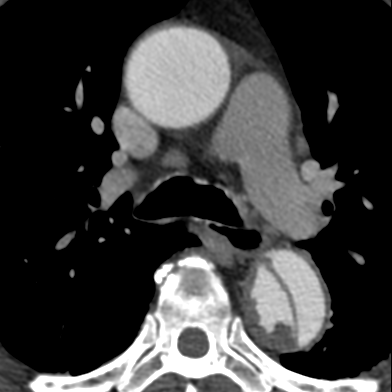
Axial CT angiogram image of the chest.
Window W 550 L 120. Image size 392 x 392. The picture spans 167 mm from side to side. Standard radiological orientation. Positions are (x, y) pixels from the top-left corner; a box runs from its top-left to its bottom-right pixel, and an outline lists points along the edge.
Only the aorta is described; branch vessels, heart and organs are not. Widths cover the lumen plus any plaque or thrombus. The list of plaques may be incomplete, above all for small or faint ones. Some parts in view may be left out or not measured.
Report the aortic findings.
Ascending aorta: (126, 27)-(229, 127)
- finding: mild dilatation
- size: about 43 mm across
- contrast-filled lumen: about 250 HU
Descending aorta: (252, 251)-(325, 343)
- finding: dissected, with a true and a false lumen
- size: about 29 mm wide, cut at a slant
- true lumen: outline (261, 265) (273, 275) (285, 292) (292, 309) (293, 324) (285, 324) (281, 320) (282, 316) (273, 328) (266, 328) (260, 322) (260, 306) (256, 305) (256, 299) (252, 297) (252, 289), on the right side, near 260 HU
- false lumen: outline (279, 251) (301, 257) (319, 281) (325, 314) (322, 325) (307, 343) (306, 335) (297, 337) (293, 299) (293, 293) (296, 292) (283, 281) (285, 276) (275, 270) (277, 264) (272, 263) (270, 257) (272, 253) (277, 254), on the left side, about 260 HU
The ascending aorta is spared here and on the rest of the scan: Stanford type B.